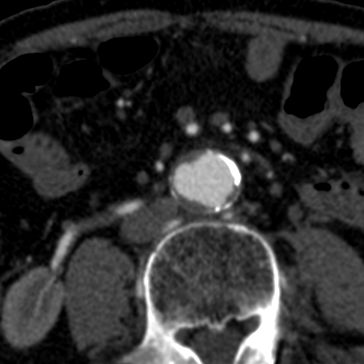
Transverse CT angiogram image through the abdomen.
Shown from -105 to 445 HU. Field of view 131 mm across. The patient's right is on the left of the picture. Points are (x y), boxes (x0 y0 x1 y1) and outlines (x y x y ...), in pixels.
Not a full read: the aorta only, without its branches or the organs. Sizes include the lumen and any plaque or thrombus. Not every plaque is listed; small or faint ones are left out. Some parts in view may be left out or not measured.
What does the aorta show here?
Abdominal aorta: outline (193 150 218 150 236 162 239 192 222 211 193 211 170 196 173 168)
- finding: not aneurysmal, dissected or narrowed
- size: about 24 mm across
- lumen: (206 181)
- non-calcified wall material: (189 158), on the right anterior side; outline (181 196 197 201 207 209 193 211 179 201), on the right posterior side
- wall calcification: (234 170), on the left side